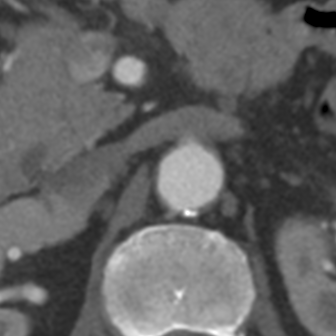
CT angiogram of the abdomen, axial slice.
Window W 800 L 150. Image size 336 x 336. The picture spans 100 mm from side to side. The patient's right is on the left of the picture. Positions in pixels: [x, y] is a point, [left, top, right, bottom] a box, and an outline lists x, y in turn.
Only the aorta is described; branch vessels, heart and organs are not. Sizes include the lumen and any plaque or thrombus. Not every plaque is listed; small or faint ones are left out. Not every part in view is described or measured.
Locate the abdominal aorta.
[159, 144, 222, 217].
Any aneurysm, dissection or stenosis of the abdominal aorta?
Single lumen, without aneurysm or stenosis.
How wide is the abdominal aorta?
About 20 mm across.
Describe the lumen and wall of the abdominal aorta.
Patent lumen: about 320 HU. Calcified plaque: [187, 212], along the posterior wall.